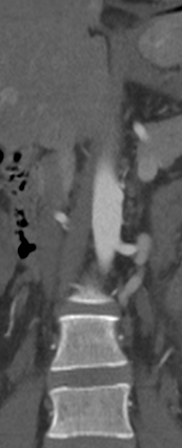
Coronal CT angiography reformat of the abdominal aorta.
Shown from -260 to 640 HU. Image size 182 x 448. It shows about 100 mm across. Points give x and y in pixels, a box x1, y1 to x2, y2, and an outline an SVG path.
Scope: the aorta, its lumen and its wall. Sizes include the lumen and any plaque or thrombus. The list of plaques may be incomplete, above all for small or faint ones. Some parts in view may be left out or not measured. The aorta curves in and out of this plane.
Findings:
Abdominal aorta outline M102 169L113 171L114 182L118 184L122 195L123 224L117 232L121 249L116 251L114 256L107 258H101L97 255L95 232L93 231V204L97 171Z: normal, greatest width here about 16 mm.
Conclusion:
Normal aorta here.